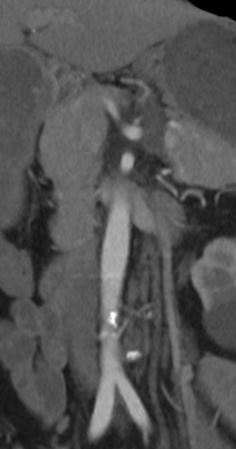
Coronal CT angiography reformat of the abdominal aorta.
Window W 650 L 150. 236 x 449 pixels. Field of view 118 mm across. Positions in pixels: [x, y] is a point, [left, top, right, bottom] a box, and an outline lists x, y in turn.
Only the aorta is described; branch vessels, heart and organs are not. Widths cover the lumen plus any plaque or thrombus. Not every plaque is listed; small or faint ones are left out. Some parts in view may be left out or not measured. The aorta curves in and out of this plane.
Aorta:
Abdominal aorta [102, 197, 128, 326]: single lumen, without aneurysm or stenosis, greatest width here about 12 mm. Calcified plaque: [113, 315].
Abdominal aorta outline [109, 336, 115, 337, 113, 355, 119, 365, 118, 369, 132, 390, 120, 391, 115, 388, 111, 396, 98, 396, 103, 378, 103, 349]: not aneurysmal, dissected or narrowed, cut off-center by this plane.
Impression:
No aneurysm, dissection or stenosis here. Atherosclerosis, with aortic wall calcification.